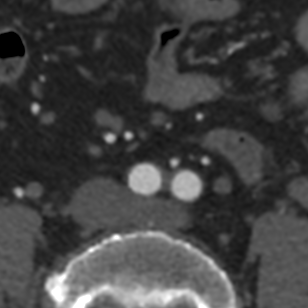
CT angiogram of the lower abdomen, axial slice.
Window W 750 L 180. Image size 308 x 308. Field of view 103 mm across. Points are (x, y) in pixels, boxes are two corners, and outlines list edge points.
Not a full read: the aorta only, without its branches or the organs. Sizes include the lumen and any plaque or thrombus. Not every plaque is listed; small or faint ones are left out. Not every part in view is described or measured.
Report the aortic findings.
Right iliac artery (130, 166)-(159, 193): no aneurysm, dissection or stenosis, 10 x 9 mm.
Left iliac artery (172, 172)-(199, 199): single lumen, without aneurysm or stenosis, 10 x 9 mm. Lumen: about 330 HU.